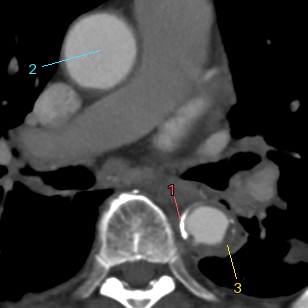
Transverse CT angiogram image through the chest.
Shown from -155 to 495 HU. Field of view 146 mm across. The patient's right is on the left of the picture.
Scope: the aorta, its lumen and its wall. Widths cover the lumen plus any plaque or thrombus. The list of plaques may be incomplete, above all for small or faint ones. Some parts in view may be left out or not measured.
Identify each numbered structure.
1. Calcified plaque in the descending thoracic aorta.
2. Lumen of the proximal ascending aorta.
3. Wall thickening in the descending thoracic aorta.
Non-enhancing wall thickening of the descending thoracic aorta. Calcified plaque.